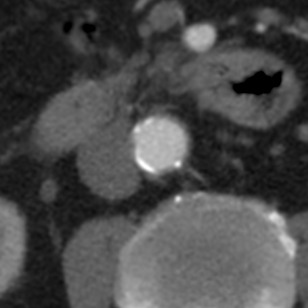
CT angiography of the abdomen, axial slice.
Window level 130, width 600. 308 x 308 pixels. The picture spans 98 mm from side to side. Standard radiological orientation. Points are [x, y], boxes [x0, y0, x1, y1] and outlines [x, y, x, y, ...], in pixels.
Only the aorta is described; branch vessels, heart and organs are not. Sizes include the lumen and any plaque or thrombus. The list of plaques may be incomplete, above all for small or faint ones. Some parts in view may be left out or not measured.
FINDINGS
Abdominal aorta [130, 119, 184, 175]: not aneurysmal, dissected or narrowed, measuring 18 by 17 mm. Calcified plaque: [145, 166], on the right posterior side.
Summary:
No aneurysm, dissection or stenosis here. Aortic wall calcification.